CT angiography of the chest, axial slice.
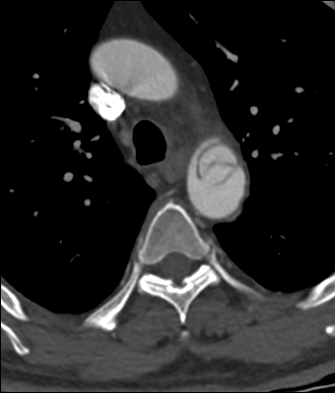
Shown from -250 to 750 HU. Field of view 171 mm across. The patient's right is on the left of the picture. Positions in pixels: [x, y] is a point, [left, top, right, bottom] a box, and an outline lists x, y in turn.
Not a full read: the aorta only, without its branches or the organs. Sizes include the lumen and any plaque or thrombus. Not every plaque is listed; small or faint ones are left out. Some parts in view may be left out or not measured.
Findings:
Ascending aorta [92, 39, 177, 100]: no aneurysm, dissection or stenosis, about 28 mm wide, cut at a slant.
Descending thoracic aorta [187, 138, 245, 218]: dissected, with a true and a false lumen, about 30 mm wide, cut at a slant. True lumen: outline [209, 138, 217, 138, 236, 157, 235, 164, 226, 178, 215, 186, 206, 185, 199, 178, 197, 170, 197, 158, 204, 148, 202, 143], along the anterior wall. False lumen: [217, 201], on the posterior side, near 410 HU.
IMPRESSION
Dissection of the descending thoracic aorta. The ascending aorta is spared here and on the rest of the scan: Stanford type B.